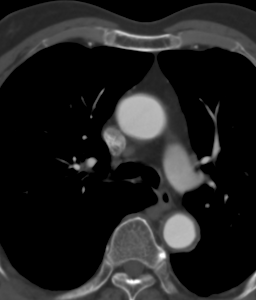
Axial CT angiography image of the chest.
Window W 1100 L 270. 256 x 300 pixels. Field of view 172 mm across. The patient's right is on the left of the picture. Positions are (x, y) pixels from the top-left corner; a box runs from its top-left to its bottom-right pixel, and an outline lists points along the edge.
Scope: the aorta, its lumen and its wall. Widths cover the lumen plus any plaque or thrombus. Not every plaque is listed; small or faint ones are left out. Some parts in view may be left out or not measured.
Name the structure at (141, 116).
Lumen of the ascending aorta.
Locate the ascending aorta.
(117, 94)-(165, 139).
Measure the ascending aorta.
Diameter about 32 mm.
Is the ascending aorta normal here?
Not aneurysmal, dissected or narrowed.
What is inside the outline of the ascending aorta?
Lumen: about 500 HU.
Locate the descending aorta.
(163, 214)-(195, 248).
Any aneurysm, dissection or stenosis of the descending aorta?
Not aneurysmal, dissected or narrowed.
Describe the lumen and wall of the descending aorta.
Lumen: about 510 HU.
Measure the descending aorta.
About 23 mm across.